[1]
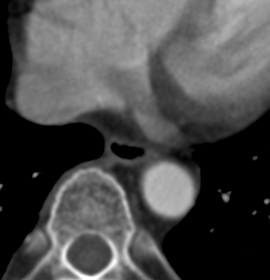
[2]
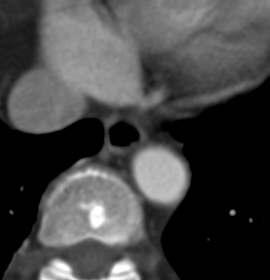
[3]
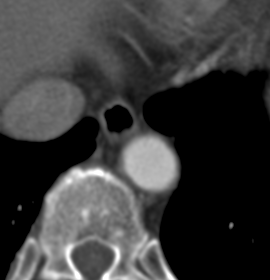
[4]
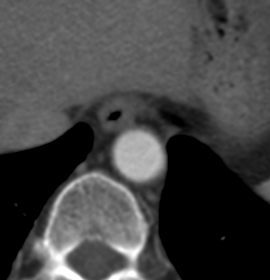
CT angiogram of the aorta, axial stack going downward.
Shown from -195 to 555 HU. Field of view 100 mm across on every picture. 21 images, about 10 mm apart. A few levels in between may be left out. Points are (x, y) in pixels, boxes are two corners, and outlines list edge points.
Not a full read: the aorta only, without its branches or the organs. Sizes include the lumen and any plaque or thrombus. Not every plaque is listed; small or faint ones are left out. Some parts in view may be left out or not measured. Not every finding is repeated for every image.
Image 3. Descending thoracic aorta (123, 135)-(175, 191): single lumen, without aneurysm or stenosis, 22 x 19 mm.
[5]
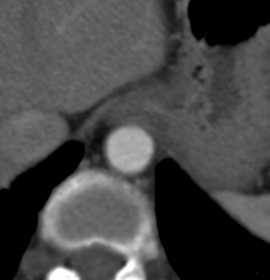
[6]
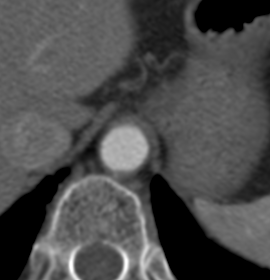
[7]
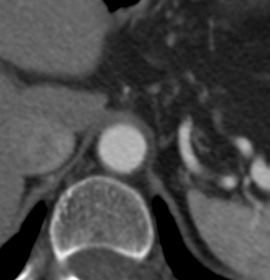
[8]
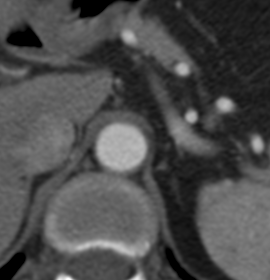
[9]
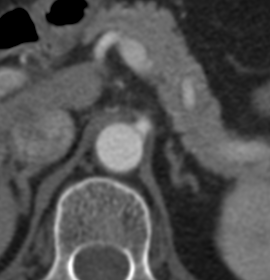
Image 5. Aorta (107, 126)-(151, 173): single lumen, without aneurysm or stenosis, measuring 18 by 17 mm.
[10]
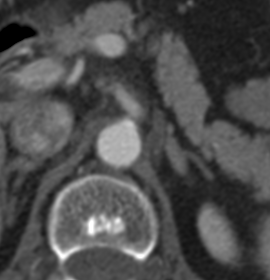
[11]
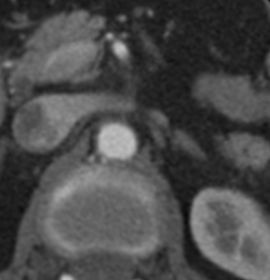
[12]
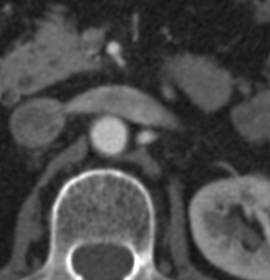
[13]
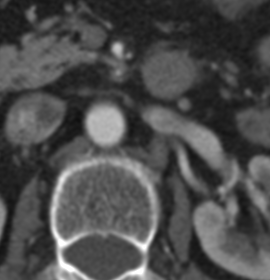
Image 13. Abdominal aorta (87, 106)-(122, 145): single lumen, without aneurysm or stenosis, measuring 15 by 13 mm.
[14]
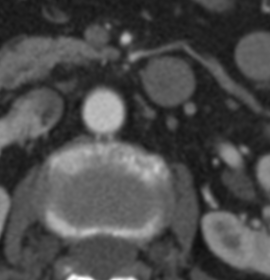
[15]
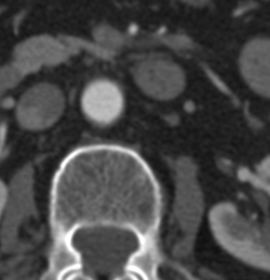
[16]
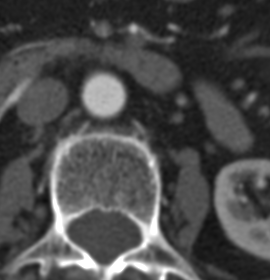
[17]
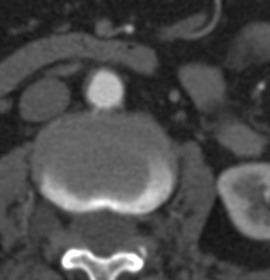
Image 17. Abdominal aorta (85, 72)-(122, 109): not aneurysmal, dissected or narrowed, measuring 15 by 14 mm.
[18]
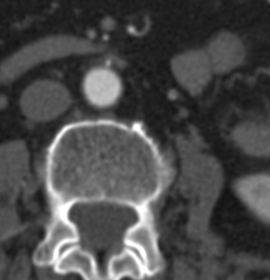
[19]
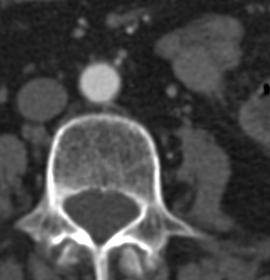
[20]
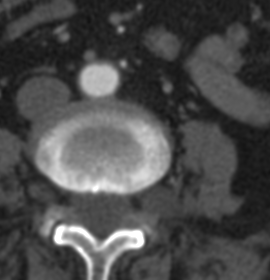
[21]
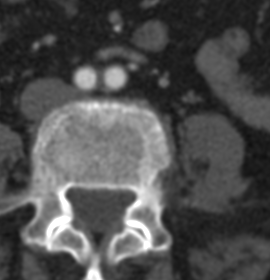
Image 20. Abdominal aorta (80, 63)-(117, 96): no aneurysm, dissection or stenosis, diameter about 14 mm.
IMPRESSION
No aneurysm, dissection or stenosis on these images.